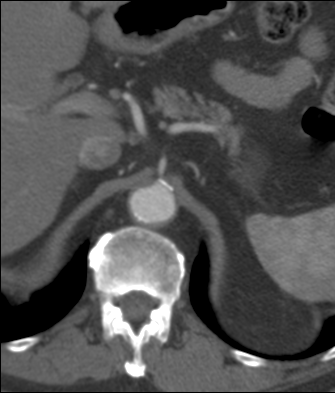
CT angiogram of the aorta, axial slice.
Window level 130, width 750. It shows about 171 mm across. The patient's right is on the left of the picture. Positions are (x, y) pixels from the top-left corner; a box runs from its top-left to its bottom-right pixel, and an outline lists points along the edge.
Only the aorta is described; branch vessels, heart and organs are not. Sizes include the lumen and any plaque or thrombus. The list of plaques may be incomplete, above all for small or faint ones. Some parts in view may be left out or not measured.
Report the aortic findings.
Aorta outline (156, 179) (165, 179) (173, 186) (175, 209) (164, 223) (158, 226) (146, 226) (135, 219) (130, 209) (130, 195) (139, 183): no aneurysm, dissection or stenosis, diameter about 24 mm. Patent lumen: (153, 203). Non-calcified plaque or thrombus: (146, 183), on the right anterior side.